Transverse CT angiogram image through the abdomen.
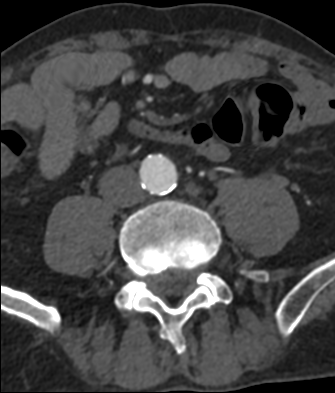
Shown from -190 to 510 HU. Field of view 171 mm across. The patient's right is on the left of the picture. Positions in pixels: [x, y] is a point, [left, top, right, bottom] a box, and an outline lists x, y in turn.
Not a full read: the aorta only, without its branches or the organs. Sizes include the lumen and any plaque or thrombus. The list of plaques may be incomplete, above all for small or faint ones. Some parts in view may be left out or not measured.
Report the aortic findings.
[{"segment": "abdominal aorta", "location": "[140, 155, 176, 194]", "finding": "not aneurysmal, dissected or narrowed", "size": "about 20 mm across", "patent lumen": "about 310 HU", "calcified plaque": "[143, 186], along the right posterior wall; [150, 156], on the right anterior side; [160, 156], along the anterior wall; [170, 189], along the left posterior wall"}]